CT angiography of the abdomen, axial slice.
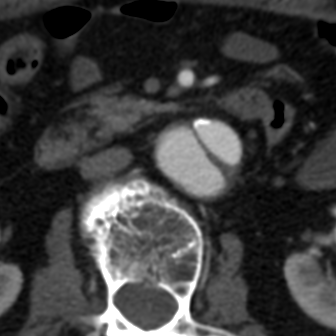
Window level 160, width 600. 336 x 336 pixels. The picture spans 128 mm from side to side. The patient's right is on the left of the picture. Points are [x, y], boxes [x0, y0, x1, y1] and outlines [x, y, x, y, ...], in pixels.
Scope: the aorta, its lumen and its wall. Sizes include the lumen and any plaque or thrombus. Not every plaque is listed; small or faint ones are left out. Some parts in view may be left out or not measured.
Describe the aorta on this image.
Abdominal aorta [158, 120, 240, 200]: dissection, diameter about 30 mm. True lumen: outline [212, 121, 222, 123, 238, 139, 240, 155, 236, 163, 223, 161, 198, 136, 197, 131, 204, 125, 210, 128], on the left anterior side. False lumen: outline [177, 129, 192, 132, 206, 159, 222, 176, 222, 186, 215, 193, 192, 193, 161, 168, 158, 159, 161, 138], on the right side, about 260 HU. Non-calcified plaque or thrombus: outline [206, 149, 223, 162, 236, 164, 233, 182, 221, 195, 217, 192, 223, 186, 223, 176, 207, 159], on the left posterior side, about 50 HU. Calcified plaque: [201, 122], along the anterior wall.